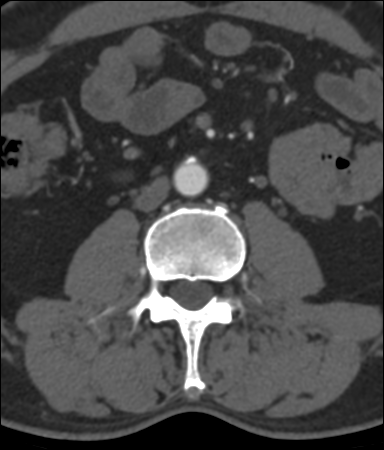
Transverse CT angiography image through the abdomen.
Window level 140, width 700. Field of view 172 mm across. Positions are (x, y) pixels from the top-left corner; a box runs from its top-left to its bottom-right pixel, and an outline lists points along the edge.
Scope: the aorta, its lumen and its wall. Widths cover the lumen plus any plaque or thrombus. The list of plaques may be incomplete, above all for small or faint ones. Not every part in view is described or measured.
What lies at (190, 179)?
Lumen of the abdominal aorta.
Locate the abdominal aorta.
(176, 162)-(206, 194).
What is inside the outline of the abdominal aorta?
Lumen: near 300 HU.
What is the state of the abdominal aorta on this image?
Unremarkable.
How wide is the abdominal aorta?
Diameter about 14 mm.